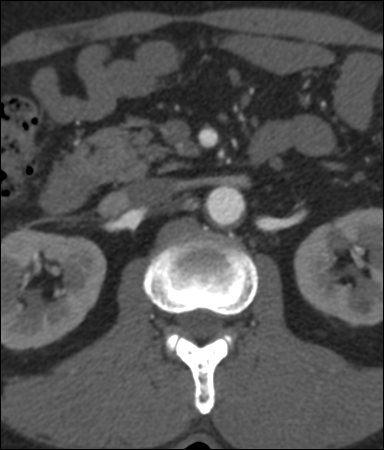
CT angiogram of the abdomen, axial slice.
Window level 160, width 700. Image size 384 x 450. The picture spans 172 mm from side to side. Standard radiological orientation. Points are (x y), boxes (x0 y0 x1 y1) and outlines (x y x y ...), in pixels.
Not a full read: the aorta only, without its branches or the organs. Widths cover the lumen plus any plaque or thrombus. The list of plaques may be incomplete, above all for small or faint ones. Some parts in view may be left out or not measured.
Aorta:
Abdominal aorta (207 186 243 225): not aneurysmal, dissected or narrowed, diameter about 17 mm.
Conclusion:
No aneurysm, dissection or stenosis here.